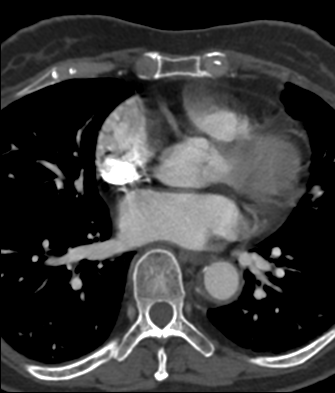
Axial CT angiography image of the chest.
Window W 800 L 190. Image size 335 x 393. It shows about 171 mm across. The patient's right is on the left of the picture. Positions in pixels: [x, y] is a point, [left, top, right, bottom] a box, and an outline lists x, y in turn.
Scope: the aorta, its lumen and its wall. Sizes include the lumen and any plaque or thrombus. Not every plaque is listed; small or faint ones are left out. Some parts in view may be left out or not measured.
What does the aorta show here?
Descending aorta: [199, 261, 241, 303]
- finding: single lumen, without aneurysm or stenosis
- size: measuring 22 by 22 mm
- contrast-filled lumen: outline [215, 263, 227, 263, 236, 273, 235, 290, 224, 298, 215, 296, 206, 286, 205, 275], near 290 HU
- non-calcified wall material: outline [238, 274, 241, 276, 240, 291, 229, 302, 211, 302, 200, 291, 199, 277, 202, 275, 205, 277, 206, 288, 218, 299, 224, 299, 236, 290], along the posterior wall, about 70 HU